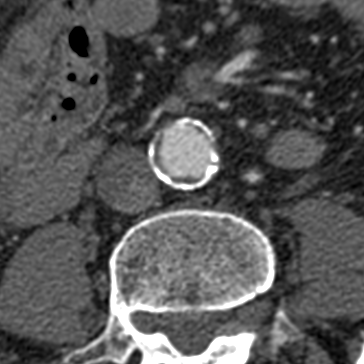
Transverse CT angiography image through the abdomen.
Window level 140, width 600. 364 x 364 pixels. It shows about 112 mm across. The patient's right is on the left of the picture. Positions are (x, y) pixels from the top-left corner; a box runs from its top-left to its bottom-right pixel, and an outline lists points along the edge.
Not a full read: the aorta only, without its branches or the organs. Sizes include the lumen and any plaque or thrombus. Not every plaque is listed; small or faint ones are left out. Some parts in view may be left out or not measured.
Aorta:
Abdominal aorta (149, 117)-(218, 188): thickened wall, lumen only mildly narrowed, measuring 22 by 21 mm. Patent lumen: outline (174, 124) (178, 128) (192, 126) (212, 142) (208, 152) (210, 162) (198, 179) (181, 171) (168, 173) (163, 164) (160, 155) (163, 131), 55% of the cross-section. Wall calcification: (197, 123), along the left anterior wall; (212, 169), on the left posterior side.
Summary:
Wall thickening (plaque or thrombus) of the abdominal aorta. Aortic wall calcification.